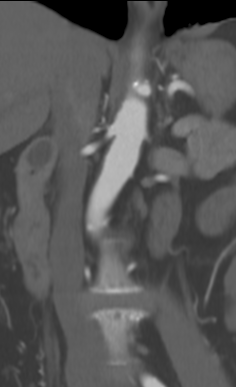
CT angiogram of the abdomen, coronal view.
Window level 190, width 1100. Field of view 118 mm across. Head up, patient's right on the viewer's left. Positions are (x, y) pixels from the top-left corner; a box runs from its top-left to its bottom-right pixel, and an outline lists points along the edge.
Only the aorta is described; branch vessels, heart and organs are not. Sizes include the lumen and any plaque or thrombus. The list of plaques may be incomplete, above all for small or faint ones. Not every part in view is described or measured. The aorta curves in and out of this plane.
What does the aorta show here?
[{"segment": "abdominal aorta", "location": "outline (128, 95) (139, 98) (146, 109) (146, 133) (138, 147) (138, 156) (130, 176) (124, 181) (103, 213) (102, 226) (89, 229) (89, 207) (98, 182) (96, 175) (104, 166) (105, 158) (115, 138) (112, 134) (112, 125)", "finding": "single lumen, without aneurysm or stenosis", "size": "greatest width here about 16 mm"}]